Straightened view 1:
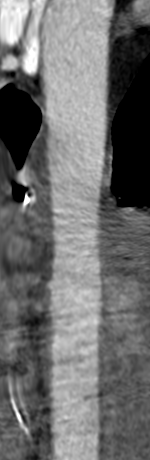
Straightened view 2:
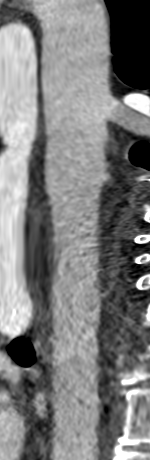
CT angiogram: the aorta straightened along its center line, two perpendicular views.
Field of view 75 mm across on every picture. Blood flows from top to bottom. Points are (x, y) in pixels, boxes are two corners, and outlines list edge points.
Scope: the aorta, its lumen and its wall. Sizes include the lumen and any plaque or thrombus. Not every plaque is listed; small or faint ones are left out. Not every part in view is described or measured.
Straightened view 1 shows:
Aorta from the ascending part to the descending thoracic part outline (51, 0) (113, 0) (107, 29) (104, 158) (97, 199) (102, 289) (97, 342) (98, 459) (53, 459) (50, 371) (54, 361) (49, 349) (53, 320) (47, 284) (54, 270) (55, 241) (41, 72) (42, 19): single lumen, without aneurysm or stenosis, up to about 34 mm wide on this picture.
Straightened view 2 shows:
Aorta from the ascending part to the descending thoracic part outline (49, 0) (102, 0) (109, 91) (126, 107) (122, 124) (106, 123) (109, 178) (97, 201) (97, 459) (51, 457) (56, 242) (44, 179) (43, 31) (35, 14): single lumen, without aneurysm or stenosis, greatest width here about 34 mm.
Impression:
No aneurysm, dissection or stenosis here.